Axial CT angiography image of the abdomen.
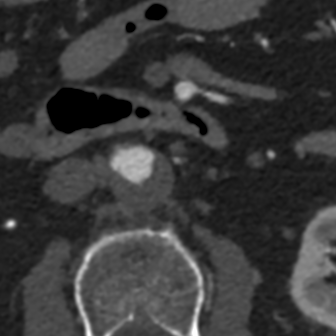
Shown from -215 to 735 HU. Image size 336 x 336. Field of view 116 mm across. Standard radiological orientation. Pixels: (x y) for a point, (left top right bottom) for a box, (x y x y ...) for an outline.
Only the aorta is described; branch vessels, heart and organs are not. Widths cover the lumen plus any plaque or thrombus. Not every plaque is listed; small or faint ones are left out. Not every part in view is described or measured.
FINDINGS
Abdominal aorta outline (130 147 149 147 157 151 169 167 169 187 165 195 150 206 123 203 110 187 110 161 121 149): non-enhancing thickening of the wall that narrows the lumen, 22 x 21 mm. Lumen: outline (130 147 143 147 153 155 150 175 138 183 130 181 110 165 112 157 121 149), on the right anterior side, 40% of the cross-section. Wall thickening: outline (156 153 169 167 169 187 165 195 150 206 123 203 110 187 110 171 117 171 138 184 151 175), on the posterior side.
IMPRESSION
Non-enhancing wall thickening of the abdominal aorta.